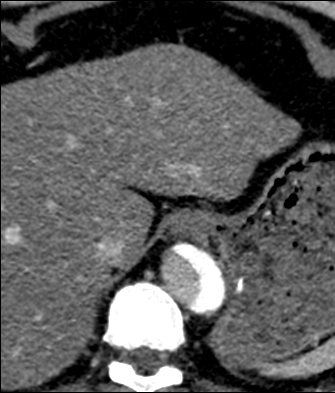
Transverse CT angiography image through the aorta.
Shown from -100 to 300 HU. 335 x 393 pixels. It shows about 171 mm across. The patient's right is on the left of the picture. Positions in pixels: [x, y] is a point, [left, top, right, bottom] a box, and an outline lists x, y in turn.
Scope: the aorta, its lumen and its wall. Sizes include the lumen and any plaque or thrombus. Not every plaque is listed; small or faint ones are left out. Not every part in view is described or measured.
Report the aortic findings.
Aorta [162, 244, 224, 312]: dissected, with a true and a false lumen, short axis about 28 mm (oblique cut). True lumen: [190, 292], on the posterior side. False lumen: outline [177, 244, 193, 245, 207, 253, 217, 263, 224, 282, 224, 298, 214, 311, 195, 312, 190, 308, 199, 294, 198, 274, 182, 254, 174, 252, 172, 247], along the left wall, near 340 HU.